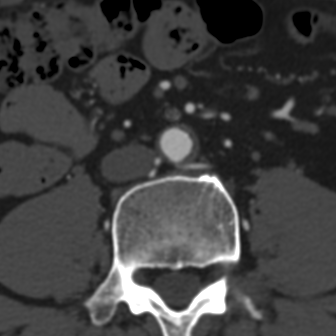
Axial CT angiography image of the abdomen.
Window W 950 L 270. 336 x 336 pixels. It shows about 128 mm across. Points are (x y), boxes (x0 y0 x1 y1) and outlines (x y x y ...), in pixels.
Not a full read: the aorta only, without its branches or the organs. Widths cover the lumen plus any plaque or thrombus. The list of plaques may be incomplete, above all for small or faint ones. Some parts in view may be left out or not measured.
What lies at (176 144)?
Lumen of the abdominal aorta.
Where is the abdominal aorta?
(159 124 199 165).
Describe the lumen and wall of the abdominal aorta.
Lumen: (176 144). Non-calcified plaque or thrombus: outline (192 133 199 138 199 148 192 161 182 165 181 162 193 148), on the left side, near 40 HU.
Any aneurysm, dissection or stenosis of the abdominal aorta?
No aneurysm, dissection or stenosis.
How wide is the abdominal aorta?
16 x 16 mm.